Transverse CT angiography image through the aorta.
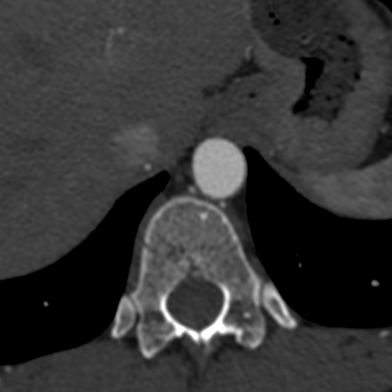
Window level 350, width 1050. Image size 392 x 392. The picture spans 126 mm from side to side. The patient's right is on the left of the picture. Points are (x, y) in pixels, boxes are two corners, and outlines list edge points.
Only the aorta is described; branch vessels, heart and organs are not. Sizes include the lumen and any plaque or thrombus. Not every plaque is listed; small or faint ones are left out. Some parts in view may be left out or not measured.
Findings:
Aorta (194, 138)-(245, 197): normal, measuring 20 by 17 mm.
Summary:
Normal aorta here.